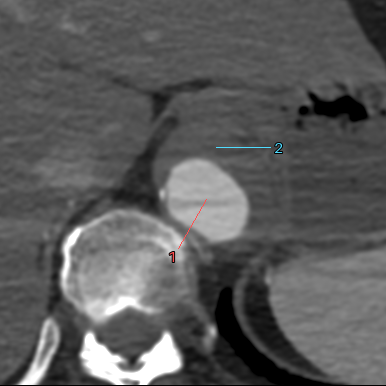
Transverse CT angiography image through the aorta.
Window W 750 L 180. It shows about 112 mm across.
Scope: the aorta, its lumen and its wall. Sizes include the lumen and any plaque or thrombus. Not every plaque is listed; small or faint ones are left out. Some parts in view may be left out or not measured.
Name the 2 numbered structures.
1. Patent lumen of the aorta.
2. Wall thickening in the aorta.
Non-enhancing wall thickening of the aorta.